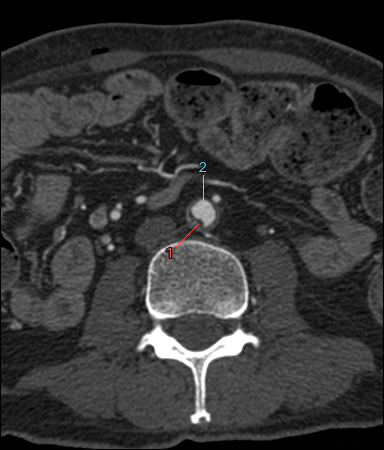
CT angiogram of the abdomen, axial slice.
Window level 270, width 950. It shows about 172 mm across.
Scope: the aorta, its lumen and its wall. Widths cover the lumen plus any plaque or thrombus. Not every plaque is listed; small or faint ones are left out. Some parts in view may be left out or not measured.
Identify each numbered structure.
1. Non-calcified wall material in the abdominal aorta.
2. Patent lumen of the abdominal aorta.
Wall thickening (plaque or thrombus) of the abdominal aorta.